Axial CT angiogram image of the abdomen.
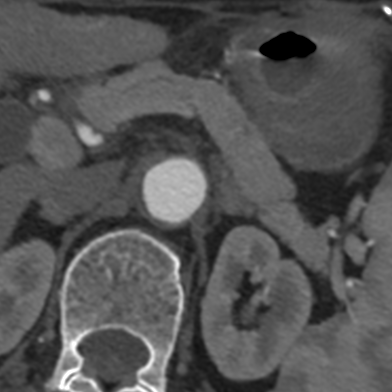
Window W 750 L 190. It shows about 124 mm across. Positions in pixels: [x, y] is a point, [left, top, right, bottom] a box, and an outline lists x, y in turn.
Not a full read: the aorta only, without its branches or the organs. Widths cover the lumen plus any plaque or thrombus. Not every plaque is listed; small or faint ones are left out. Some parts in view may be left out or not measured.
Aorta:
Abdominal aorta [145, 161, 203, 219]: single lumen, without aneurysm or stenosis, about 19 mm across. Patent lumen: near 340 HU.
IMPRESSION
No aneurysm, dissection or stenosis here.